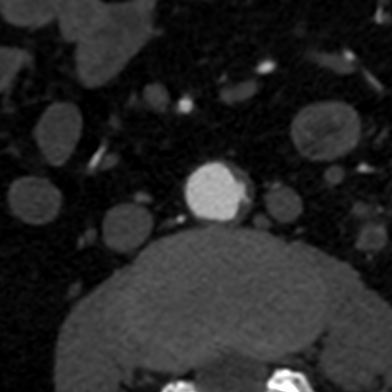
Transverse CT angiography image through the abdomen.
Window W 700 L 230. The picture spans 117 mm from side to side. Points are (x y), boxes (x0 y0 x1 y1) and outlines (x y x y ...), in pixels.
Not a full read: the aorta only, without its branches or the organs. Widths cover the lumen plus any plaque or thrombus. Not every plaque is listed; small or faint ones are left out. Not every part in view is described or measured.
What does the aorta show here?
Abdominal aorta (186 164 250 219): not aneurysmal, dissected or narrowed, 20 x 17 mm. Contrast-filled lumen: about 350 HU. Non-calcified wall material: (239 175), along the left anterior wall.